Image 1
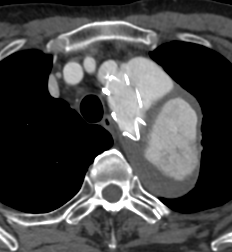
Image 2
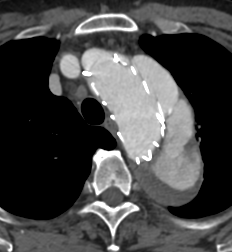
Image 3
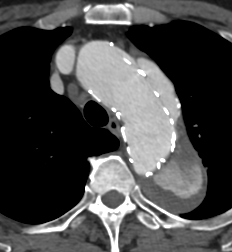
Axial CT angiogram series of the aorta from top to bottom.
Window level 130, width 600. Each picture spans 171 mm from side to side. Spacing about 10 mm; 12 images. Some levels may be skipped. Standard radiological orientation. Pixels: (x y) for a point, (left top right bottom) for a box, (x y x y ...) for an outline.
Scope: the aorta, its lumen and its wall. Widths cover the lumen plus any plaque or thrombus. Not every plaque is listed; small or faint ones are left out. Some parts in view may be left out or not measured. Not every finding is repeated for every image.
Image 3. Aortic arch outline (97 40 107 41 134 59 152 62 171 83 173 96 182 111 184 129 207 177 205 195 194 209 173 212 143 193 133 174 133 158 119 112 87 90 74 72 64 73 57 67 56 54 64 45 78 50 86 43): partly aneurysmal, cut lengthwise, about 49 mm wide. Lumen: (104 71). False lumen: (161 83); (172 179). Non-calcified wall material: (184 156). Bright stent struts ring the lumen.
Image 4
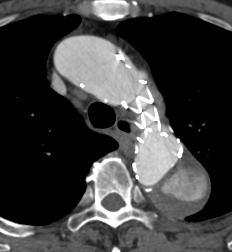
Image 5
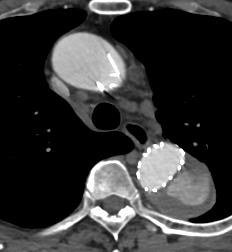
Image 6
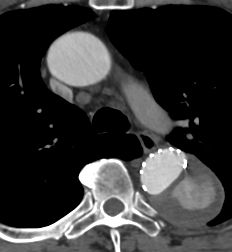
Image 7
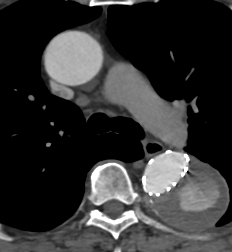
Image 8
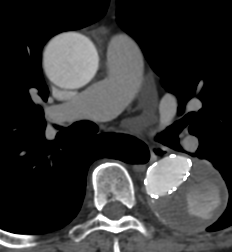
Image 6. Ascending aorta (47 32 110 86): wider than usual, diameter about 43 mm. Descending thoracic aorta (140 148 222 227): dissected and aneurysmal, measuring 68 by 50 mm. True lumen: (161 171), on the right anterior side. False lumen: (177 191); (187 187). Non-calcified wall material: (170 205), on the right posterior side; (200 199), on the left posterior side. Bright stent struts ring the lumen.
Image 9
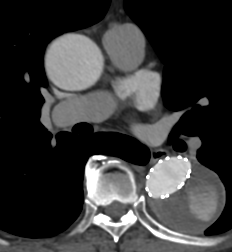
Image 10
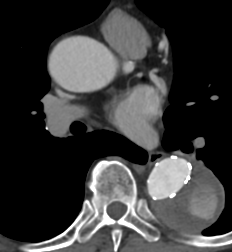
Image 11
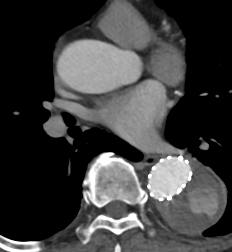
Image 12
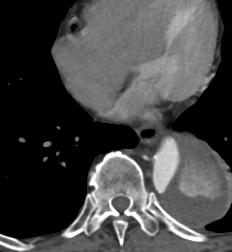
Image 12. Descending thoracic aorta (153 133 227 226): dissected and aneurysmal, measuring 72 by 51 mm. True lumen: (165 165), on the right anterior side. False lumen: (186 189), on the posterior side; (202 182), on the left side. Non-calcified wall material: (197 162).
Summary:
Aneurysm of the aortic arch and descending thoracic aorta, seen from images 1 to 12, widest on image 8 (short axis about 54 mm). Dissection of the aortic arch and descending thoracic aorta, seen from images 1 to 12, widest on image 8 (short axis about 54 mm). Mild dilatation of the ascending aorta, seen from images 5 to 10. Stanford type B dissection, since the ascending aorta is not involved.